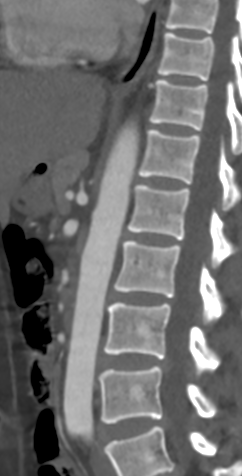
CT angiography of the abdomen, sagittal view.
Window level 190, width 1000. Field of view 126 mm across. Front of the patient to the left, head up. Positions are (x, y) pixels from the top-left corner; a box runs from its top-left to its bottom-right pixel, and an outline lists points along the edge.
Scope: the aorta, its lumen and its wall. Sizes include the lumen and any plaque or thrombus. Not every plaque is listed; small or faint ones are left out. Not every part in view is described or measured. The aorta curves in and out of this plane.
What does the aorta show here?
[{"segment": "abdominal aorta", "location": "outline (124, 129) (134, 129) (136, 136) (135, 164) (129, 184) (126, 211) (102, 307) (93, 370) (91, 433) (70, 433) (65, 422) (65, 403) (63, 401) (65, 399) (67, 359) (70, 351) (81, 257) (88, 239) (93, 212) (98, 202) (109, 157) (118, 136)", "finding": "unremarkable", "size": "cut off-center by this plane"}]